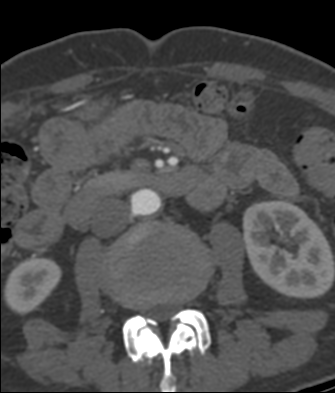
CT angiography of the abdomen, axial slice.
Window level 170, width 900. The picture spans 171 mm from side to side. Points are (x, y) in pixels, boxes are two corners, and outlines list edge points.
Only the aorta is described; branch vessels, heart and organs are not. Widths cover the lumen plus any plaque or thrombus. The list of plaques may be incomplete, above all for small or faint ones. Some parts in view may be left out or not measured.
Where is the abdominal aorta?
Outline (143, 189) (153, 191) (159, 197) (160, 205) (152, 213) (134, 214) (131, 211) (131, 197).
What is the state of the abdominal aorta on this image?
Not aneurysmal, dissected or narrowed.
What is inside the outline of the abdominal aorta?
Contrast-filled lumen: about 360 HU.
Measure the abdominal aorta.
16 x 13 mm.